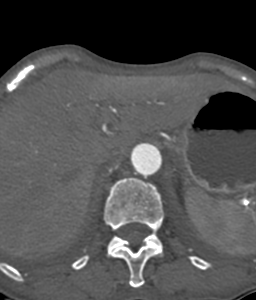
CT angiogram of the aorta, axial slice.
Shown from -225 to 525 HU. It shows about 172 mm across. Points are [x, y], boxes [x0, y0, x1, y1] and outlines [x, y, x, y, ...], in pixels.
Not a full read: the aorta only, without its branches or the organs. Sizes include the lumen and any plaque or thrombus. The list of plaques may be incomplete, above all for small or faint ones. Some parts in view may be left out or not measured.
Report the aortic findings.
Aorta [132, 144, 160, 173]: no aneurysm, dissection or stenosis, diameter about 20 mm.